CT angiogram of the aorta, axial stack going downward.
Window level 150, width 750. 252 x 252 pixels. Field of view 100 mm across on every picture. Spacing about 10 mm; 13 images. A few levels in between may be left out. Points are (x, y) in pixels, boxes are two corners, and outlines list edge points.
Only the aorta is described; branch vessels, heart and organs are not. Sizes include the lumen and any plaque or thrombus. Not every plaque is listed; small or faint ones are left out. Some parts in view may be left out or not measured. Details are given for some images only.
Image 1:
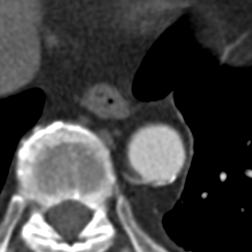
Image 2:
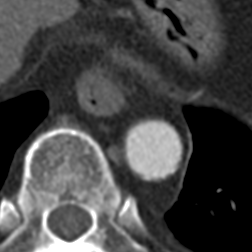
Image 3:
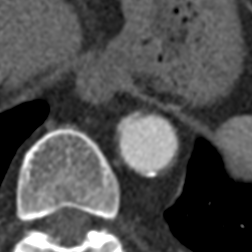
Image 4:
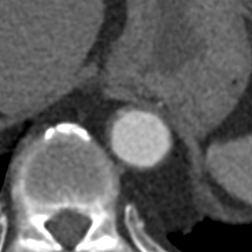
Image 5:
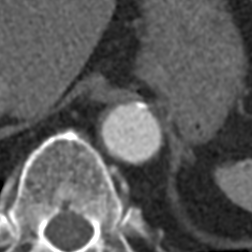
Image 2. Descending thoracic aorta (126, 114)-(191, 179): no aneurysm, dissection or stenosis, about 26 mm across. Lumen: (153, 149).
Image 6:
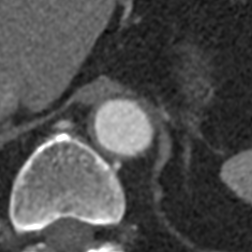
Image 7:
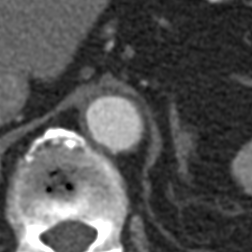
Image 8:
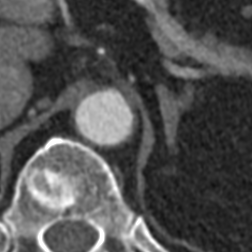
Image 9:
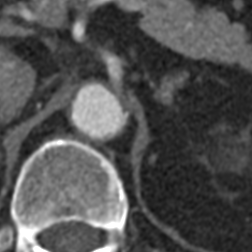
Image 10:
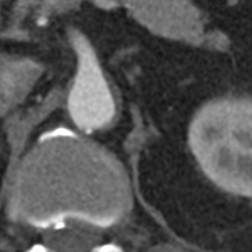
Image 8. Aorta (77, 91)-(132, 144): no aneurysm, dissection or stenosis, about 22 mm across.
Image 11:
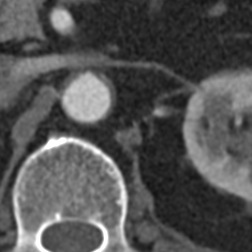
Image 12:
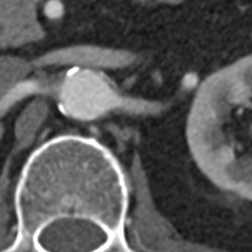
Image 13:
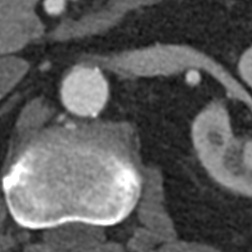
Image 13. Abdominal aorta (62, 69)-(106, 115): single lumen, without aneurysm or stenosis, about 19 mm across.
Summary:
No aneurysm, dissection or stenosis on these images. Atherosclerosis, with calcified plaque and non-calcified plaque or thrombus.